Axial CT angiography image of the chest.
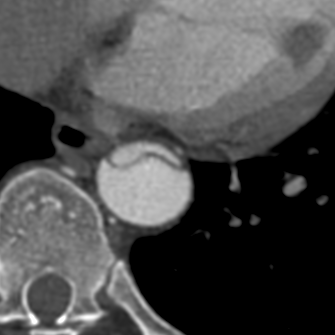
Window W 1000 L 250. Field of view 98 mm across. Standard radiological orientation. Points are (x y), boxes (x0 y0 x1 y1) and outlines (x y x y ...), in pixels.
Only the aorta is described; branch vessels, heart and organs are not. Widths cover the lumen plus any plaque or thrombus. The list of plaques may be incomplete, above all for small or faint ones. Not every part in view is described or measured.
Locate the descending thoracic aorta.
(98 143 189 225).
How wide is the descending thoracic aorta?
Diameter about 25 mm.
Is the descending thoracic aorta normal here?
Dissection.
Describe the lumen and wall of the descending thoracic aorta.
True lumen: outline (133 143 161 145 174 158 167 160 147 151 144 163 122 165 112 160 120 147), on the anterior side, about 410 HU. False lumen: outline (149 159 189 175 189 199 172 218 158 225 140 225 120 218 98 192 101 164 136 166), near 470 HU.